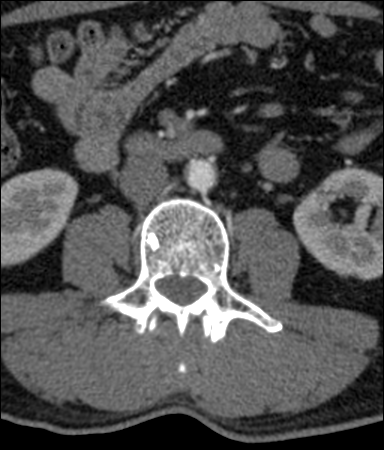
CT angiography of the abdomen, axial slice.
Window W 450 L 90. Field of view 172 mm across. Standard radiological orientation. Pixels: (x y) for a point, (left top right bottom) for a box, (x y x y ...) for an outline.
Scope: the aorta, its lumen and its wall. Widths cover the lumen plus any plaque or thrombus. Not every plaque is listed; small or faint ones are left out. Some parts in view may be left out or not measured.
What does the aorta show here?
[{"segment": "abdominal aorta", "location": "(183 159 219 191)", "finding": "not aneurysmal, dissected or narrowed", "size": "measuring 18 by 14 mm", "lumen": "outline (192 159 209 162 212 168 213 182 206 191 200 191 189 183), near 190 HU"}]